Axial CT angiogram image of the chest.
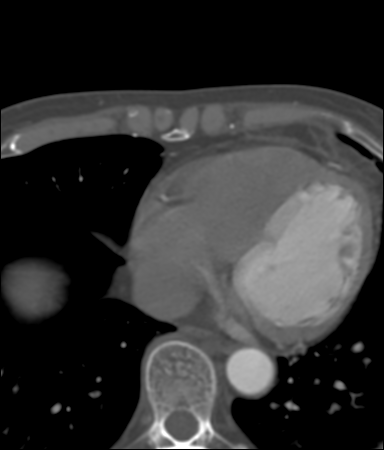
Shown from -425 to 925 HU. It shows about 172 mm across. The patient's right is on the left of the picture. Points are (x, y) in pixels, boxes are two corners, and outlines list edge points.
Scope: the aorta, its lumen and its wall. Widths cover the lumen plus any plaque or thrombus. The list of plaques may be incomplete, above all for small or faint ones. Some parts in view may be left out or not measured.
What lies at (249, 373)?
Patent lumen of the descending thoracic aorta.
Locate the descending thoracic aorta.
Outline (242, 348) (257, 348) (272, 363) (270, 382) (256, 393) (238, 390) (227, 376) (228, 360).
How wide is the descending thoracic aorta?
21 x 20 mm.
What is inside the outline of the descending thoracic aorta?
Patent lumen: about 520 HU.
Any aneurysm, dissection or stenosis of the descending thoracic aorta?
Normal.